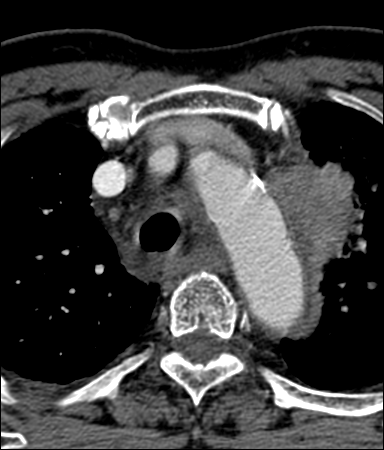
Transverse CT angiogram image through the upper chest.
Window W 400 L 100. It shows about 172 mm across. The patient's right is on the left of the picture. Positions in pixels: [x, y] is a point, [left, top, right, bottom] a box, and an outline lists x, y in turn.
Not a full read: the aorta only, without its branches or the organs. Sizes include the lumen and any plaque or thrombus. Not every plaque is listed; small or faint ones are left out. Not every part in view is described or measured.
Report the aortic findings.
Aortic arch: outline [195, 150, 212, 150, 245, 170, 254, 170, 263, 180, 266, 192, 278, 206, 302, 269, 302, 309, 287, 329, 276, 329, 265, 324, 249, 309, 246, 294, 234, 273, 230, 253, 225, 248, 218, 229, 207, 219, 206, 206, 191, 176, 191, 159]
- finding: not aneurysmal, dissected or narrowed
- size: cut lengthwise, about 29 mm wide
- wall calcification: [259, 183]